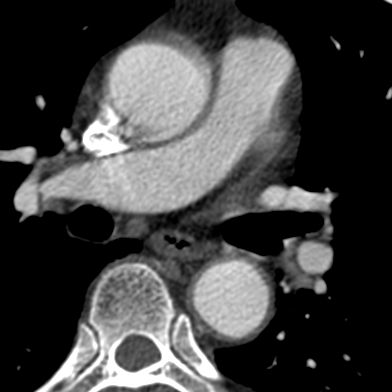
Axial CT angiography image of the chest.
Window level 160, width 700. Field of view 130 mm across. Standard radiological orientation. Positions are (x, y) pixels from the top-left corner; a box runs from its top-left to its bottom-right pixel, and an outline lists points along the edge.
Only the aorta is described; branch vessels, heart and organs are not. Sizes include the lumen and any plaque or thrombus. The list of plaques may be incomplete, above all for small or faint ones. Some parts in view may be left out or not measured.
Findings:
Ascending aorta (109, 44)-(209, 132): single lumen, without aneurysm or stenosis, 34 x 28 mm.
Descending thoracic aorta (191, 258)-(273, 339): not aneurysmal, dissected or narrowed, diameter about 28 mm.
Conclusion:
No aneurysm, dissection or stenosis here.